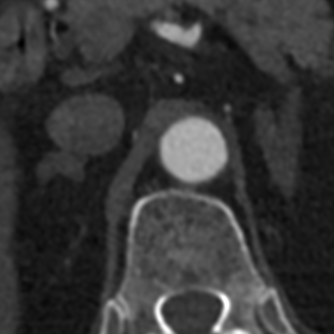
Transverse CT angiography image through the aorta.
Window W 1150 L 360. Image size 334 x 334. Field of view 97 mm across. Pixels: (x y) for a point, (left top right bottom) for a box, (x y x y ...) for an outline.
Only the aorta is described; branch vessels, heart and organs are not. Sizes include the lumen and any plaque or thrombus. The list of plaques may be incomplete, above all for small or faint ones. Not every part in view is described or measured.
Findings:
Aorta (160 116 228 181): single lumen, without aneurysm or stenosis, diameter about 20 mm.
Impression:
No aneurysm, dissection or stenosis here.